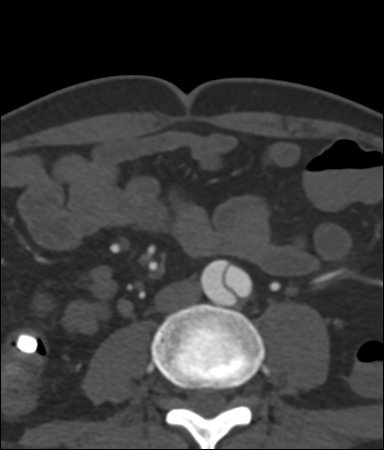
Transverse CT angiography image through the abdomen.
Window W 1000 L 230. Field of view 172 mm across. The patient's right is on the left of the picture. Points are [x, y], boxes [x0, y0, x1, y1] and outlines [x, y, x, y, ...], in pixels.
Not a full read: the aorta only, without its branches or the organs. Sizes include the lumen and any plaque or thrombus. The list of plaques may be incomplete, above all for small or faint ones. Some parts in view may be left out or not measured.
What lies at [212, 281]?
False lumen of the abdominal aorta.
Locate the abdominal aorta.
[201, 260, 251, 305].
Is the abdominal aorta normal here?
Dissected, with a true and a false lumen.
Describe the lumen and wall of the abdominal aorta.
True lumen: outline [224, 261, 241, 269, 251, 281, 249, 293, 246, 296, 237, 296, 236, 301, 233, 301, 225, 290, 226, 285, 222, 276], along the left wall. False lumen: outline [217, 260, 222, 260, 222, 286, 233, 305, 210, 299, 201, 285, 204, 269], on the right side, near 390 HU.
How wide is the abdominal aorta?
23 x 19 mm.